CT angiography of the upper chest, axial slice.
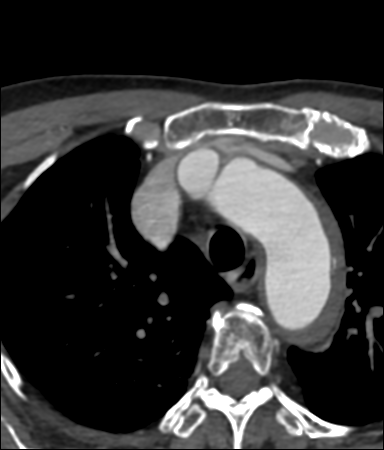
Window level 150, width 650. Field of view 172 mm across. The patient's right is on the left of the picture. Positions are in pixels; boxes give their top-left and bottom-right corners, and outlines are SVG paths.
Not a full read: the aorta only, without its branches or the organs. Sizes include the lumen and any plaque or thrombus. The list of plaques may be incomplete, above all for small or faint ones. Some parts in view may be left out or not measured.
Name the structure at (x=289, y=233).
Contrast-filled lumen of the aortic arch.
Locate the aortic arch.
Outline M198 149L212 150L224 162L249 159L304 188L329 207L344 255V293L335 323L320 341L313 345L291 344L267 323L260 296L266 248L224 215V203L213 191H188L179 181L180 162Z.
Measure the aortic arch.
Cut lengthwise, about 37 mm wide.
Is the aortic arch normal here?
Wall partly thickened by non-enhancing material.
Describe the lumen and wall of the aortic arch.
Contrast-filled lumen: outline M198 149L212 150L218 156L214 181L233 159L245 158L284 177L312 205L329 249V291L320 311L307 324L291 329L275 319L267 300L266 248L224 215L219 195L210 189L188 191L180 183V162Z. Wall thickening: outline M302 189L329 207L344 255L341 306L332 329L313 345L291 344L282 339L267 323L260 296V282L264 281L273 318L291 330L310 323L326 303L330 272L338 268V260L330 253L317 212Z.